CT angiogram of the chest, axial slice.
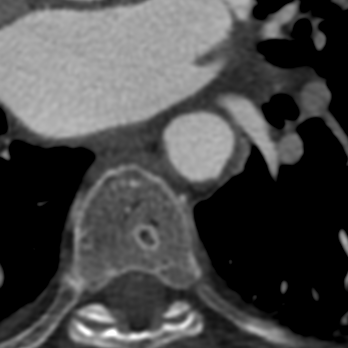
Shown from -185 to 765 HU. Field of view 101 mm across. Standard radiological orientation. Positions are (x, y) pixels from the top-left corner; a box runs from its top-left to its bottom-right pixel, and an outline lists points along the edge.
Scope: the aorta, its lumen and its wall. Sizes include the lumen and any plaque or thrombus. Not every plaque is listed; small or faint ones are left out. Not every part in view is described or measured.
FINDINGS
Descending aorta (162, 111)-(235, 184): not aneurysmal, dissected or narrowed, 22 x 22 mm.
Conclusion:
No aneurysm, dissection or stenosis here.